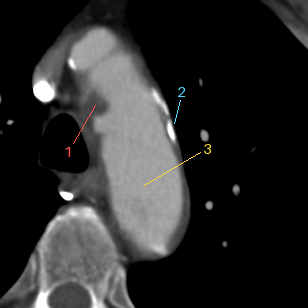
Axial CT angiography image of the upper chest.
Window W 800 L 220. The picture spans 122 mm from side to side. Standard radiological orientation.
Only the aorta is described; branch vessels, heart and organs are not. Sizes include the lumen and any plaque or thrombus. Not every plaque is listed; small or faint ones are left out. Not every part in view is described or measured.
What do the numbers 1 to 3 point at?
1. Non-calcified plaque or thrombus in the aortic arch.
2. Calcified plaque in the aortic arch.
3. Contrast-filled lumen of the aortic arch.
No aneurysm, dissection or stenosis here. Atherosclerosis, with calcified plaque and non-calcified plaque or thrombus.